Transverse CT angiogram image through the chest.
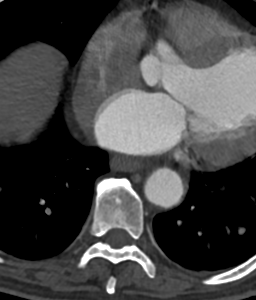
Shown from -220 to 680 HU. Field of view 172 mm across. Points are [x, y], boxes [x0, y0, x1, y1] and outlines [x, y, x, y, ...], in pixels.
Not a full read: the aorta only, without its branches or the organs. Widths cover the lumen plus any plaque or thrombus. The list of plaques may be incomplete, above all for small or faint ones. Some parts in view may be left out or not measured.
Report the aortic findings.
Descending thoracic aorta outline [163, 168, 175, 172, 180, 178, 182, 185, 182, 194, 179, 200, 170, 206, 162, 206, 150, 201, 145, 193, 145, 185, 149, 177, 158, 169]: no aneurysm, dissection or stenosis, 26 x 26 mm. Contrast-filled lumen: near 380 HU.